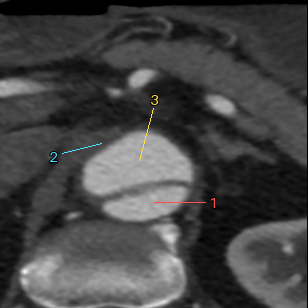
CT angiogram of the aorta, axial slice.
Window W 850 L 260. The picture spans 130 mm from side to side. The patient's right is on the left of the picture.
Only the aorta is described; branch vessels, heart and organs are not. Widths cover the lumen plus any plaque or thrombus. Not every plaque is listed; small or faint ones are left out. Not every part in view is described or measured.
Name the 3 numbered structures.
1. True lumen of the aorta.
2. Non-calcified wall material in the aorta.
3. False lumen of the aorta.
Dissection of the aorta.